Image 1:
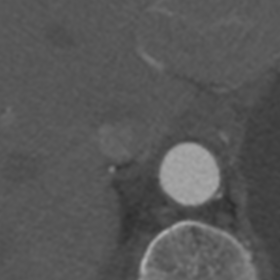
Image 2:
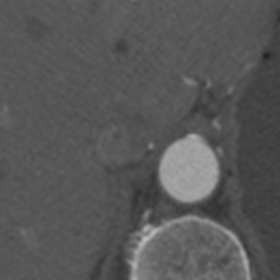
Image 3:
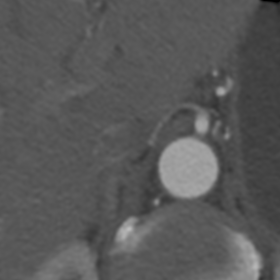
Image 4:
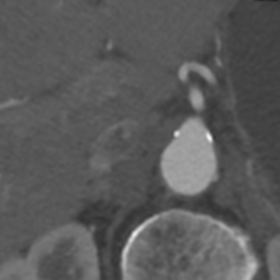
CT angiography of the aorta, axial stack going downward.
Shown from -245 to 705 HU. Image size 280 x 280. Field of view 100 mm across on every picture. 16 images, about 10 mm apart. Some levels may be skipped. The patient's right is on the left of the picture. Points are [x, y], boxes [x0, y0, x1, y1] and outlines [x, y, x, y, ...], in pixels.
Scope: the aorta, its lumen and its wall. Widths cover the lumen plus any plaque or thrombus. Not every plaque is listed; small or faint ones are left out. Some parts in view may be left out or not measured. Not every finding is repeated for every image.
Image 2. Aorta [161, 139, 216, 200]: no aneurysm, dissection or stenosis, diameter about 21 mm.
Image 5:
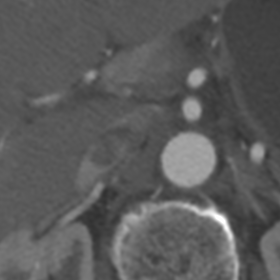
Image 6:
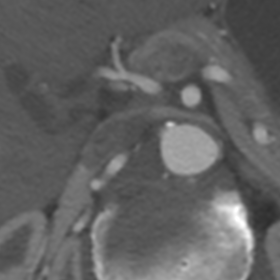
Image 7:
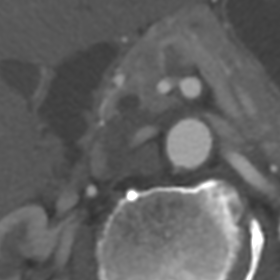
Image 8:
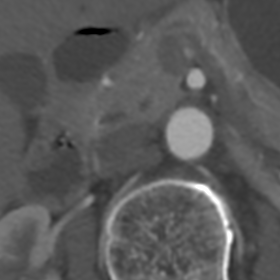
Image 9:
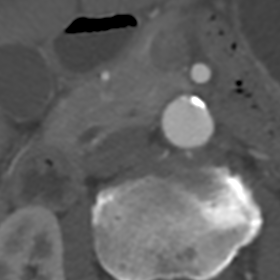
Image 9. Abdominal aorta [164, 102, 210, 144]: not aneurysmal, dissected or narrowed, 18 x 15 mm.
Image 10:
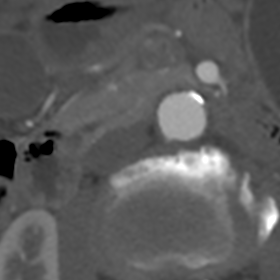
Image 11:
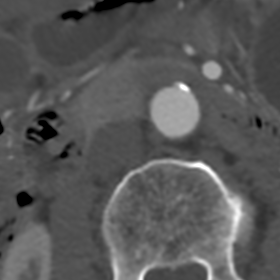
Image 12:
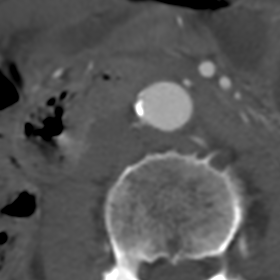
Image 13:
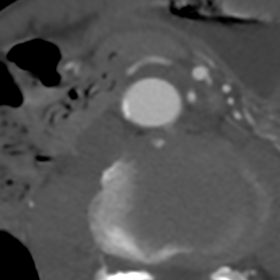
Image 11. Abdominal aorta [153, 87, 197, 134]: not aneurysmal, dissected or narrowed, 18 x 16 mm. Calcified plaque: [183, 87], along the left anterior wall.
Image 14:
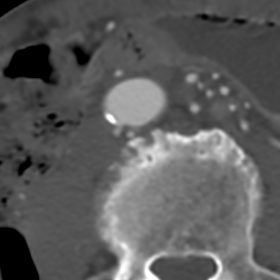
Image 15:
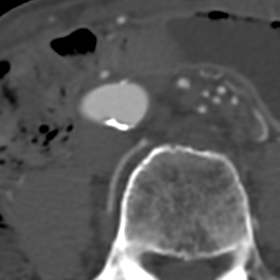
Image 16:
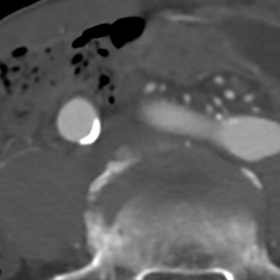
Image 15. Abdominal aorta [84, 85, 145, 129]: no aneurysm, dissection or stenosis, at or near the bifurcation, short axis about 16 mm. Calcified plaque: [122, 127], along the posterior wall.
Summary:
No aneurysm, dissection or stenosis on these images. Atherosclerosis, with calcified plaque.